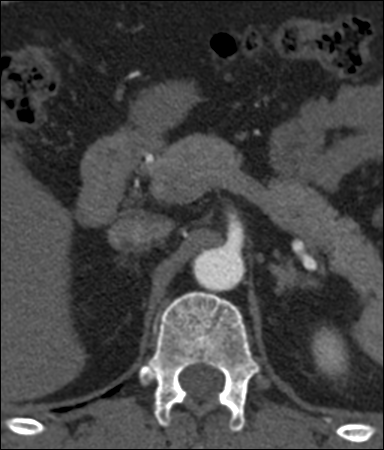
Transverse CT angiogram image through the aorta.
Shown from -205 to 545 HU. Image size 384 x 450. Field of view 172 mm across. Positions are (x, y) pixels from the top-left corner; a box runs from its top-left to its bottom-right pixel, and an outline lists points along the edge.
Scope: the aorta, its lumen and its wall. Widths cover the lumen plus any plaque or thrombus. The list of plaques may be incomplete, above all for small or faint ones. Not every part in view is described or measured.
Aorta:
Aorta (195, 246)-(242, 288): not aneurysmal, dissected or narrowed, 22 x 19 mm. Patent lumen: about 360 HU.
Conclusion:
No aneurysm, dissection or stenosis here.